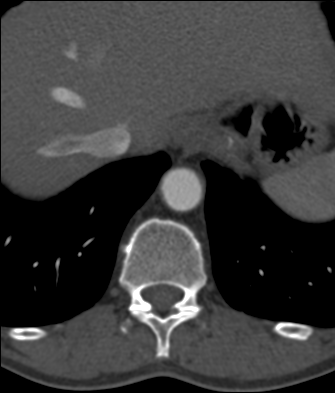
Transverse CT angiogram image through the aorta.
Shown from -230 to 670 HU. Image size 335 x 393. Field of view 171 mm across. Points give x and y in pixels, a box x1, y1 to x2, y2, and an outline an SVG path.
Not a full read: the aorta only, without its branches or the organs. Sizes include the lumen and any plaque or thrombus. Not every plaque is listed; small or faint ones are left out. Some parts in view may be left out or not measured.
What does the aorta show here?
Aorta: outline M181 168L194 170L202 178L205 191L202 199L194 207L177 211L169 209L161 201L159 187L161 180L171 170Z
- finding: not aneurysmal, dissected or narrowed
- size: measuring 24 by 22 mm